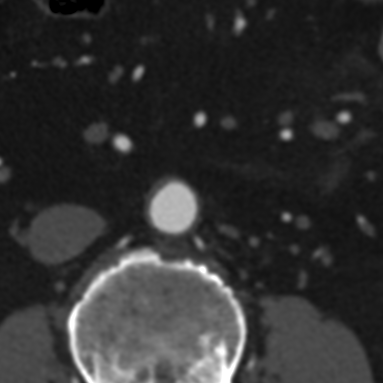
Axial CT angiogram image of the abdomen.
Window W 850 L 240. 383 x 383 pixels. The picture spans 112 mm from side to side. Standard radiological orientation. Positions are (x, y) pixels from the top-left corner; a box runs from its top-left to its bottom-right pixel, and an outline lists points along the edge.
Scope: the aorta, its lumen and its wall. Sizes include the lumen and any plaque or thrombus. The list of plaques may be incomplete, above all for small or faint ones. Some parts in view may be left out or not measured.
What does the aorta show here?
Abdominal aorta (151, 183)-(196, 232): no aneurysm, dissection or stenosis, diameter about 14 mm.